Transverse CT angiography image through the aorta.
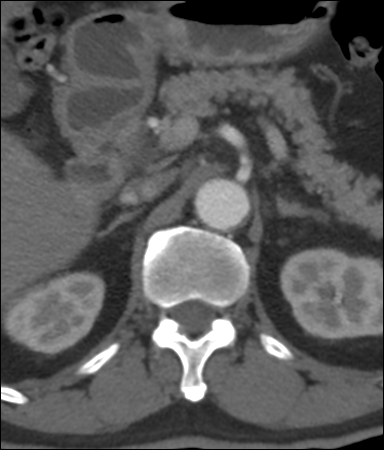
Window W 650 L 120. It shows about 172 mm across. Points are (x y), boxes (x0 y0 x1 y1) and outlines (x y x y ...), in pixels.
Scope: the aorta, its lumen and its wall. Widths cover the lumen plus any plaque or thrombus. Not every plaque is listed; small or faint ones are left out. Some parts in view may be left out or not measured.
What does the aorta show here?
Aorta (197 180 248 228): single lumen, without aneurysm or stenosis, measuring 23 by 22 mm.